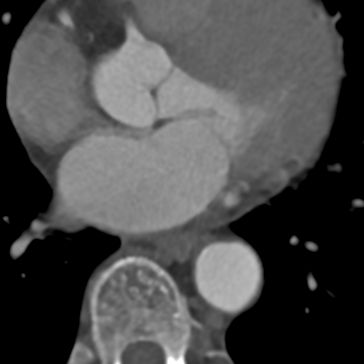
Axial CT angiography image of the chest.
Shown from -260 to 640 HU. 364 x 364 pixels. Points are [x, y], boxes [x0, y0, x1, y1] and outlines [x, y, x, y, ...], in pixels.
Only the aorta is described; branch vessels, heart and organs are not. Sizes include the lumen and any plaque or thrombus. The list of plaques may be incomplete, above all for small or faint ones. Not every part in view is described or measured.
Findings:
Proximal ascending aorta [123, 83]: no dissection or stenosis seen.
Descending thoracic aorta [196, 243, 258, 310]: single lumen, without aneurysm or stenosis. Patent lumen: about 340 HU.
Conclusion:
No aneurysm, dissection or stenosis here.